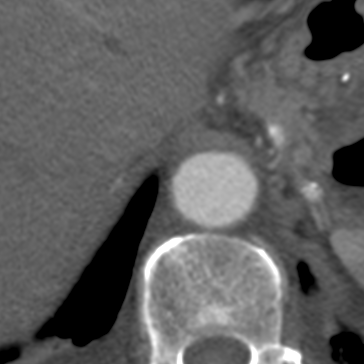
CT angiography of the aorta, axial slice.
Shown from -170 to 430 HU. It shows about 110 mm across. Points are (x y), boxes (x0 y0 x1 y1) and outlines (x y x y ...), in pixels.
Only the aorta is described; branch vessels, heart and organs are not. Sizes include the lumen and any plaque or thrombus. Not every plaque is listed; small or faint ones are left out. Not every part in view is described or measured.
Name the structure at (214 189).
Contrast-filled lumen of the aorta.
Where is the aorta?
(174 154 255 226).
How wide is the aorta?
About 24 mm across.
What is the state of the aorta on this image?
Single lumen, without aneurysm or stenosis.
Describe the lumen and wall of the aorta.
Contrast-filled lumen: near 250 HU.